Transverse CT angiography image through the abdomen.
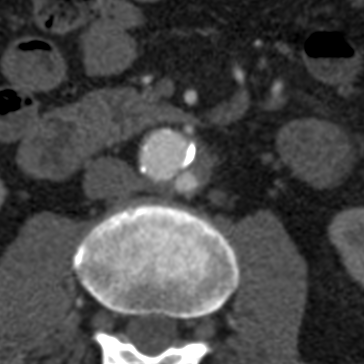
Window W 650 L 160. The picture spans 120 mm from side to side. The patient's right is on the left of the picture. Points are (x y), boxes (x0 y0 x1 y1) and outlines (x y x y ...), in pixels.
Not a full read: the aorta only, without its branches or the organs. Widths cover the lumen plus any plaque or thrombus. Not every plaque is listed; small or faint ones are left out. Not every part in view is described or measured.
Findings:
Abdominal aorta (140 128 208 194): dissection, with two lumens, 24 x 20 mm. True lumen: (165 157), on the right anterior side. False lumen: (186 182), on the left posterior side, near 240 HU. Non-calcified plaque or thrombus: (166 186), on the posterior side; outline (198 152 208 160 208 177 203 184 189 171), on the left side. Calcified plaque: (143 169), along the right wall; (191 152), along the left anterior wall.
Impression:
Dissection of the abdominal aorta. Calcified plaque.